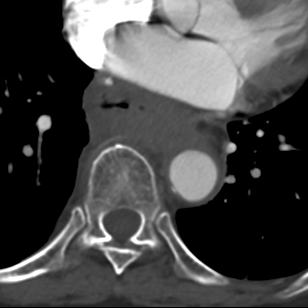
CT angiography of the chest, axial slice.
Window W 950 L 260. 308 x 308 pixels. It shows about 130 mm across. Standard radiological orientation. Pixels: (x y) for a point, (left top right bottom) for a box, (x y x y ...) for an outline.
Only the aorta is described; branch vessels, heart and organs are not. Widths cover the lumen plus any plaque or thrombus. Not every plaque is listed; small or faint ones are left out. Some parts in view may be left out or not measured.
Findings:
Descending thoracic aorta (171 153 215 199): not aneurysmal, dissected or narrowed, 20 x 19 mm.
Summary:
No aneurysm, dissection or stenosis here.